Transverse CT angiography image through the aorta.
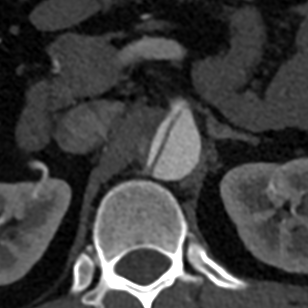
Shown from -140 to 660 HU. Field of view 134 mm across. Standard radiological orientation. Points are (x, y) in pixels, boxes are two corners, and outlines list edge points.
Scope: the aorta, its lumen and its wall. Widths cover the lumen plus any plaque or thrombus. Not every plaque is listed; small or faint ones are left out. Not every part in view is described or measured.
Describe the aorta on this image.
Aorta outline (167, 117) (189, 118) (194, 123) (200, 141) (197, 162) (177, 179) (156, 177) (149, 165) (153, 139): dissection, with two lumens, measuring 29 by 22 mm. True lumen: outline (167, 117) (172, 119) (151, 161) (149, 155) (153, 139), on the right anterior side. False lumen: outline (179, 117) (189, 118) (194, 123) (200, 141) (199, 158) (182, 177) (156, 177) (153, 174) (156, 163), near 340 HU.